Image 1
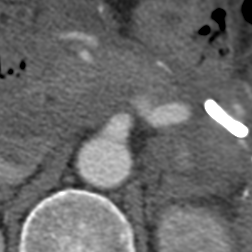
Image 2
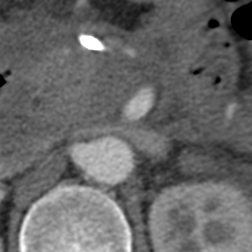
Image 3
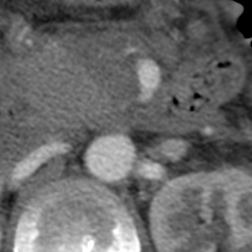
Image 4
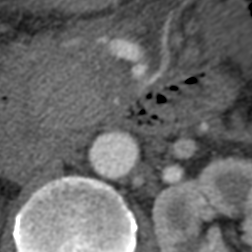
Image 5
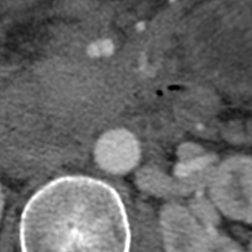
CT angiogram of the aorta, axial stack going downward.
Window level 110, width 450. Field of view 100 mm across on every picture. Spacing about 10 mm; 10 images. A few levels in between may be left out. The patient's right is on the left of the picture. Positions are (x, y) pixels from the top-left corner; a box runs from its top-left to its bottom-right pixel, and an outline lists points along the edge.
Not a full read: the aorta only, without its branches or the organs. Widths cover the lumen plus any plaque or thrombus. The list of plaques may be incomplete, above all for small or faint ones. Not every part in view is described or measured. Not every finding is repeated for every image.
Image 1. Abdominal aorta (79, 133)-(130, 187): single lumen, without aneurysm or stenosis, about 21 mm across.
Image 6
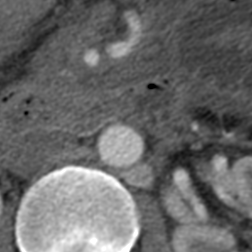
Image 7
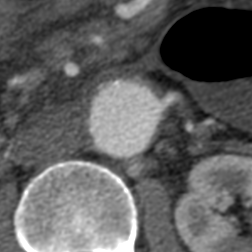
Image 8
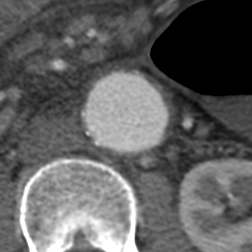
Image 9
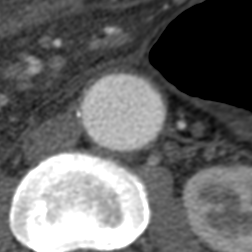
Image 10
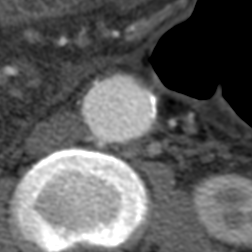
Image 10. Abdominal aorta (82, 69)-(155, 142): aneurysm, 30 x 29 mm. Non-calcified wall material: (108, 73), on the anterior side; (143, 83), on the left anterior side. Calcified plaque: (153, 100), on the left side.
Summary:
Aneurysm of the abdominal aorta, seen from images 7 to 10, widest on image 8 (short axis about 35 mm). Calcified plaque and non-calcified plaque or thrombus.